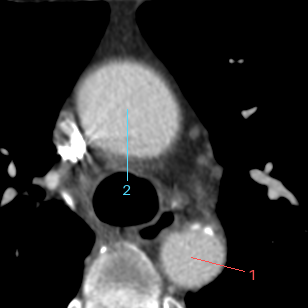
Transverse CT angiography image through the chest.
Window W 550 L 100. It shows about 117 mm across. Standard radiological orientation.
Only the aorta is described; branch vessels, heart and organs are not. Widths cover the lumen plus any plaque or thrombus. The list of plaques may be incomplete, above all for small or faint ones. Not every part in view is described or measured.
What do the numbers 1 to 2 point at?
1. Lumen of the descending thoracic aorta.
2. Lumen of the ascending aorta.
Borderline calibre of the ascending aorta. Atherosclerosis, with calcified and non-calcified wall material.